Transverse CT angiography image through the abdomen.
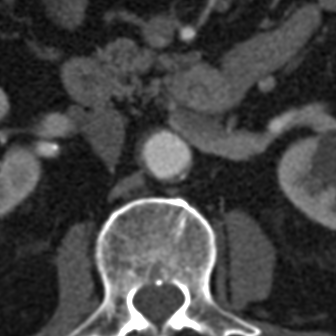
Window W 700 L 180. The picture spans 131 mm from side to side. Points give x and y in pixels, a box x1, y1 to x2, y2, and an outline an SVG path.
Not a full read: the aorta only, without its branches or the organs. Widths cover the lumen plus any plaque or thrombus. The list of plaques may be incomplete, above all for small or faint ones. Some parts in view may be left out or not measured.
Aorta:
Abdominal aorta outline M155 129L171 131L186 143L190 164L181 178H158L141 161V140Z: not aneurysmal, dissected or narrowed, measuring 22 by 18 mm. Contrast-filled lumen: near 290 HU.
Conclusion:
No aneurysm, dissection or stenosis here.